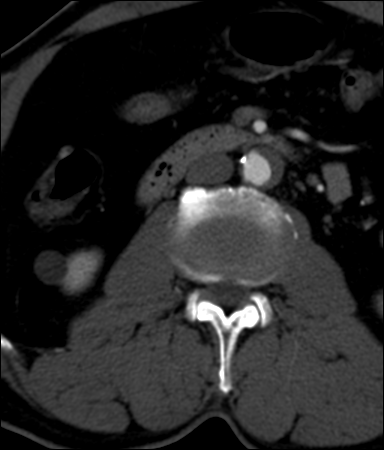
Transverse CT angiogram image through the abdomen.
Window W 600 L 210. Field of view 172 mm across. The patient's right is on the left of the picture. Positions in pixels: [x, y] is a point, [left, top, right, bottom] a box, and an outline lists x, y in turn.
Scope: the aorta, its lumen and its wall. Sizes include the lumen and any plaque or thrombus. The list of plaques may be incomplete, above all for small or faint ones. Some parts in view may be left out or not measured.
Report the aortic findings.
Abdominal aorta: [240, 147, 282, 189]
- finding: non-enhancing wall thickening beside a narrowed lumen
- size: 20 x 19 mm
- contrast-filled lumen: outline [252, 152, 261, 156, 269, 167, 269, 177, 262, 183, 245, 178, 244, 167, 249, 165, 249, 153], 40% of the cross-section, about 300 HU
- wall thickening: outline [255, 147, 275, 150, 282, 160, 281, 179, 272, 188, 258, 188, 258, 185, 270, 177, 271, 171, 269, 163, 254, 151], on the left side, near 60 HU
- calcified plaque: [243, 160], on the right anterior side